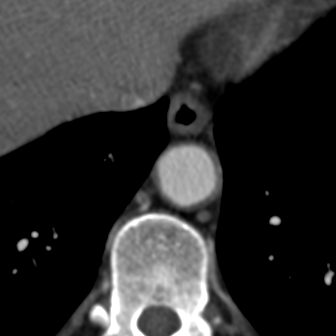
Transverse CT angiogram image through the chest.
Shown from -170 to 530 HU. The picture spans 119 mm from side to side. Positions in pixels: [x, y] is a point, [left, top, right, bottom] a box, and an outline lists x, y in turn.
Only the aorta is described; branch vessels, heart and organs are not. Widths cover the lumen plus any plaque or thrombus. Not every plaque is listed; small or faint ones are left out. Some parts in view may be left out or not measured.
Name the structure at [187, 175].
Lumen of the descending aorta.
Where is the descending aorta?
Outline [181, 145, 200, 147, 212, 160, 216, 174, 214, 189, 191, 205, 178, 205, 155, 180, 158, 161, 170, 149].
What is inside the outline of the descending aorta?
Lumen: about 290 HU.
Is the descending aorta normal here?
Single lumen, without aneurysm or stenosis.
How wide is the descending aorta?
22 x 21 mm.